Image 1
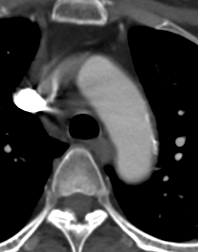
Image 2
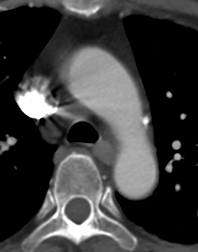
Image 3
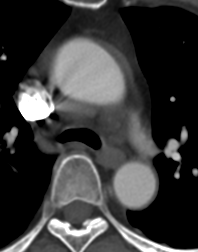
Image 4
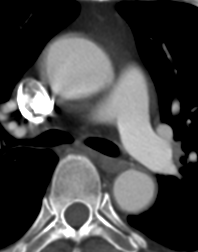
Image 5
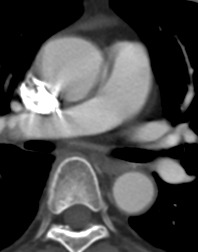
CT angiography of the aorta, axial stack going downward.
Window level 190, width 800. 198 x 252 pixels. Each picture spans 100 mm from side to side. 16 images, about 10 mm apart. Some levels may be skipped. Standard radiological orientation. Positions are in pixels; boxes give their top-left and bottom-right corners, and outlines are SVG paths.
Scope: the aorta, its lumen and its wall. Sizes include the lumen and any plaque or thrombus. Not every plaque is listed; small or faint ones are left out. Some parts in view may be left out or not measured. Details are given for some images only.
Image 3. Ascending aorta x1=55 y1=42 x2=123 y2=102: not aneurysmal, dissected or narrowed, about 28 mm wide, cut at a slant. Descending aorta x1=116 y1=164 x2=153 y2=205: not aneurysmal, dissected or narrowed, diameter about 20 mm.
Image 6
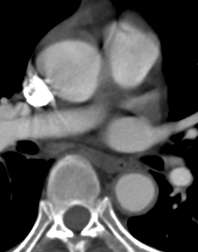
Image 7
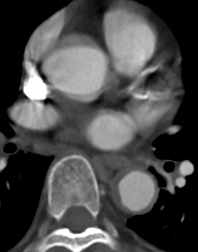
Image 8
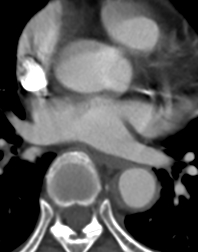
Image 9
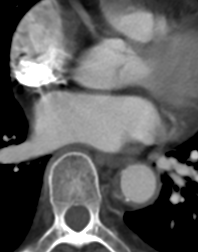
Image 9. Descending aorta x1=116 y1=163 x2=159 y2=205: not aneurysmal, dissected or narrowed, diameter about 22 mm. Lumen: (x=138, y=183). Non-calcified plaque or thrombus: (x=119, y=188), on the right side; (x=152, y=197), along the left posterior wall.
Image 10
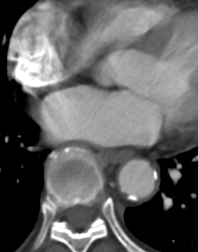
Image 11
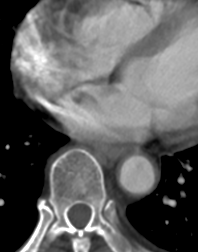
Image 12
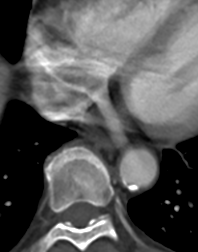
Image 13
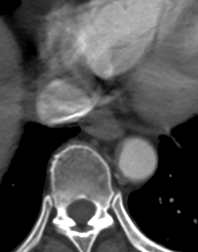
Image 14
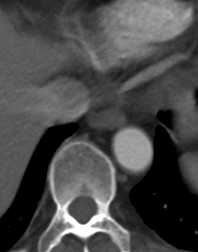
Image 11. Descending aorta x1=117 y1=155 x2=157 y2=195: single lumen, without aneurysm or stenosis, 21 x 20 mm. Lumen: (x=137, y=174). Non-calcified plaque or thrombus: (x=155, y=170), along the left anterior wall.
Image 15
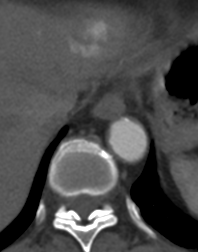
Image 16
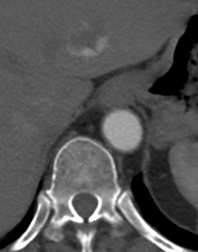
Image 16. Aorta x1=104 y1=112 x2=140 y2=147: no aneurysm, dissection or stenosis, 20 x 17 mm.
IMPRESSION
No aneurysm, dissection or stenosis on these images. Atherosclerosis, with calcified and non-calcified wall material.